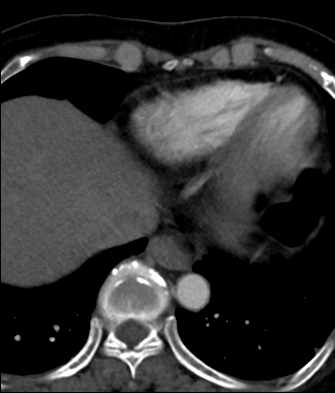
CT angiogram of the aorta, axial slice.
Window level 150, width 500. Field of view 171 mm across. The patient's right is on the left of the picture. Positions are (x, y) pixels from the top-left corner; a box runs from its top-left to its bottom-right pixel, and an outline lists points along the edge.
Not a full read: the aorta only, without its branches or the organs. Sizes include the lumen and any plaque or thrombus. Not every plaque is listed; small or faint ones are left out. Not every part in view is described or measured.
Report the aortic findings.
Aorta: outline (187, 275) (199, 276) (206, 284) (206, 298) (199, 307) (189, 307) (178, 297) (179, 282)
- finding: not aneurysmal, dissected or narrowed
- size: 17 x 15 mm
- patent lumen: about 220 HU